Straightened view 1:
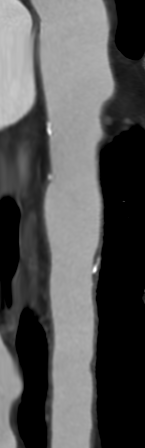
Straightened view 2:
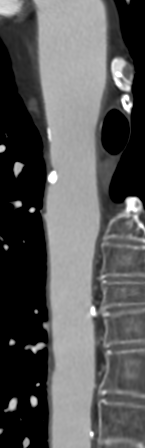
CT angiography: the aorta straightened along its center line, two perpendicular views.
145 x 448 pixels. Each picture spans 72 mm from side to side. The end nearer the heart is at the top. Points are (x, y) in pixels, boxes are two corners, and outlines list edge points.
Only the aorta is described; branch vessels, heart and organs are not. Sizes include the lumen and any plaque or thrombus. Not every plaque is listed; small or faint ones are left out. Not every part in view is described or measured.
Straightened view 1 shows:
Aorta from the ascending part to the descending thoracic part (33, 0)-(113, 447): not aneurysmal, dissected or narrowed, greatest width here about 33 mm. Non-calcified plaque or thrombus: (92, 409); (93, 277); (93, 288). Calcified plaque: (49, 131); (95, 269).
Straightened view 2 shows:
Aorta from the ascending part to the descending thoracic part (35, 0)-(105, 447): not aneurysmal, dissected or narrowed, greatest width here about 33 mm. Non-calcified plaque or thrombus: (52, 365). Calcified plaque: (49, 132); (51, 178); (92, 310).
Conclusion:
No aneurysm, dissection or stenosis here. Atherosclerosis, with calcified and non-calcified wall material.